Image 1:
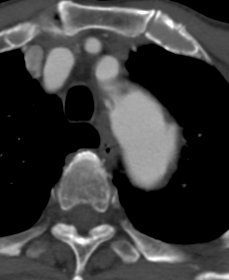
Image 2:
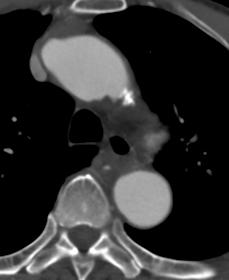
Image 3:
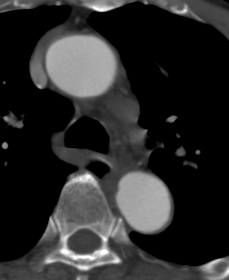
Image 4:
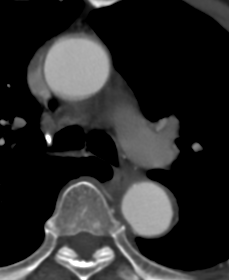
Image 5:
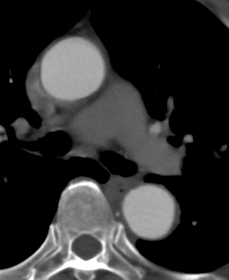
Consecutive axial CT angiography images running from head to feet.
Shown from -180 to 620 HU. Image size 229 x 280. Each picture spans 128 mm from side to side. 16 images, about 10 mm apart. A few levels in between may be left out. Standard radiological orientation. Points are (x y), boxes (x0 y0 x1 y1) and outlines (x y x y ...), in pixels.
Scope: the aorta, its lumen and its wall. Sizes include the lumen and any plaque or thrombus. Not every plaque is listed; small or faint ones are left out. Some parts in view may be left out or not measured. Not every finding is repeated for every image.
Image 2. Ascending aorta (41 35 134 104): no dissection or stenosis seen; the true width is hard to judge on this cut, short axis about 33 mm (oblique cut). Calcified plaque: (127 97), along the left posterior wall. Aortic arch (148 136 158 146): single lumen, without dissection or stenosis; this cut does not show the true width, cut off-center by this plane. Descending aorta (114 171 170 226): mildly dilated, 33 x 30 mm.
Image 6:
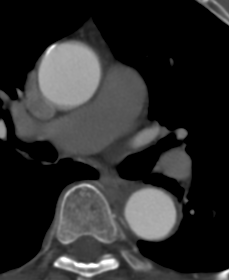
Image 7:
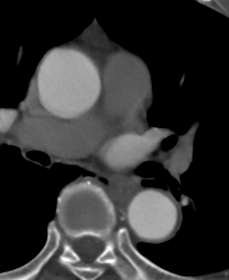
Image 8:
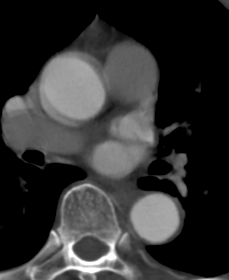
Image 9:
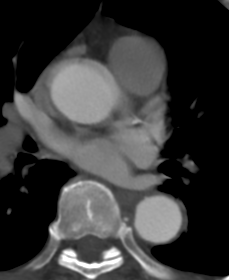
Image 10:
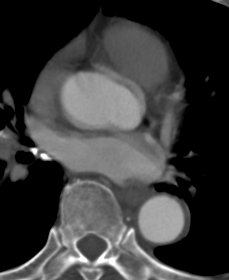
Image 6. Ascending aorta (38 41 101 108): slightly wide (borderline), with no dissection or stenosis, measuring 39 by 35 mm. Calcified plaque: (52 47), along the right anterior wall. Descending aorta (124 188 175 239): not aneurysmal, dissected or narrowed, measuring 30 by 28 mm.
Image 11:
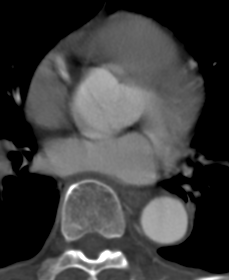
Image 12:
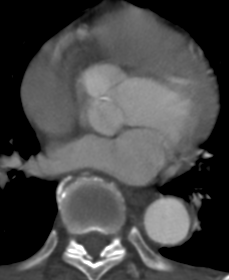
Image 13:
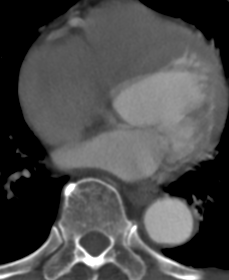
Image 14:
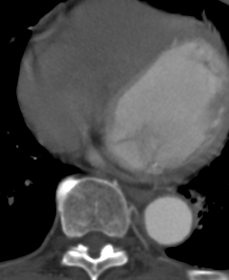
Image 14. Descending aorta (144 197 192 244): single lumen, without aneurysm or stenosis, about 27 mm across.
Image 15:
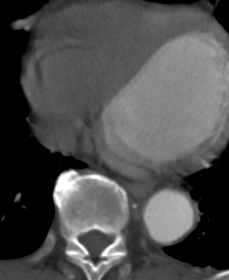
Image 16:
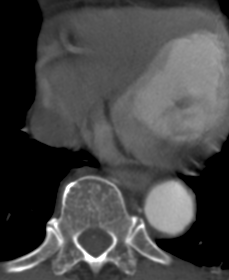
Image 16. Aorta (145 181 193 234): single lumen, without aneurysm or stenosis, measuring 30 by 27 mm.
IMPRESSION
Mild dilatation of the descending aorta, seen from images 2 to 3. Borderline calibre of the ascending aorta, seen from images 3 to 8. No dissection or stenosis on these images. Calcified plaque and non-calcified plaque or thrombus.